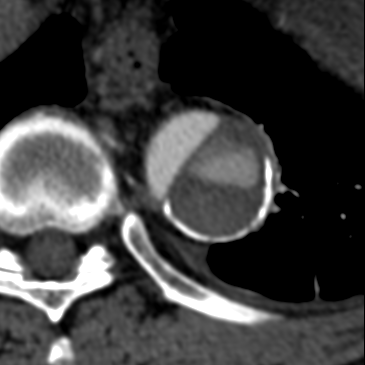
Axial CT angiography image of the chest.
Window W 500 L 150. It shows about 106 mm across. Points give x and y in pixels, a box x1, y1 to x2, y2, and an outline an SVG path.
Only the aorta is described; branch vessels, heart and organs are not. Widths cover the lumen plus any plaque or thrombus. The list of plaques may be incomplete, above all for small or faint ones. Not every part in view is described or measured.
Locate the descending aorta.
x1=147 y1=112 x2=274 y2=242.
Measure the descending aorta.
Measuring 40 by 35 mm.
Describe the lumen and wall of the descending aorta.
True lumen: (x=175, y=144), on the right anterior side. False lumen: outline M207 148L216 155L222 150L239 153L248 148L256 163V174L249 186L200 177L192 166L202 160L200 153Z, on the left anterior side, near 150 HU. Non-calcified wall material: outline M220 124L246 132L263 149L267 168L265 195L254 220L218 239L198 235L175 219L167 193L186 163L205 181L250 186L257 174V163L248 147L236 151L231 150L230 143L220 150L203 145Z, on the left posterior side. Wall calcification: (x=167, y=209), along the right posterior wall; (x=268, y=173), on the left side.
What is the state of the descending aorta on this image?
Dissection.